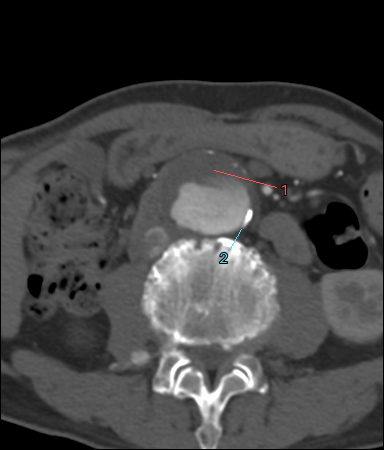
Axial CT angiography image of the abdomen.
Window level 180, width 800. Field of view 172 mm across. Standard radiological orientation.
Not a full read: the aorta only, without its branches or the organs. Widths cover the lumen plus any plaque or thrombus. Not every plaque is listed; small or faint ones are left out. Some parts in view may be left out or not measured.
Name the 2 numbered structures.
1. Non-calcified wall material in the abdominal aorta.
2. Wall calcification in the abdominal aorta.
Aneurysm of the abdominal aorta. Calcified and non-calcified wall material.